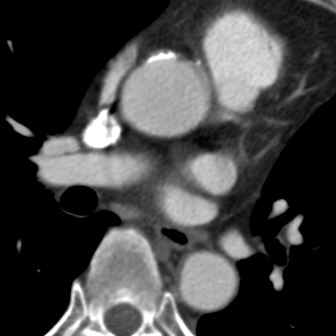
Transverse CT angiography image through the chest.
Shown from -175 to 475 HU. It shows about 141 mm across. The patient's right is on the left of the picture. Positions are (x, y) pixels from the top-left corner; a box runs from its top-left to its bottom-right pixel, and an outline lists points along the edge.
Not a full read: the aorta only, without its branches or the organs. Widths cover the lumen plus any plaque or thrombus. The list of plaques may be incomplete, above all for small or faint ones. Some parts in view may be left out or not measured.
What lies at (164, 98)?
Contrast-filled lumen of the proximal ascending aorta.
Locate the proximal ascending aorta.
(123, 50)-(205, 134).
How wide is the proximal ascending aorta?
Diameter about 34 mm.
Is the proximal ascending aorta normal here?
No aneurysm, dissection or stenosis.
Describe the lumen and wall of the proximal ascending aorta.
Contrast-filled lumen: near 260 HU. Wall calcification: (161, 56), along the anterior wall.
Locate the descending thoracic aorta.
(177, 252)-(234, 308).
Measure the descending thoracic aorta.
Measuring 25 by 23 mm.
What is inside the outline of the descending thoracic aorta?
Contrast-filled lumen: near 270 HU.
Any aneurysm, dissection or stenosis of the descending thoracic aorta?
No aneurysm, dissection or stenosis.